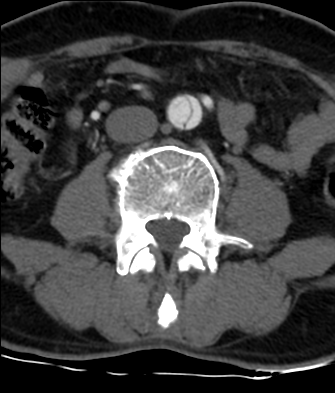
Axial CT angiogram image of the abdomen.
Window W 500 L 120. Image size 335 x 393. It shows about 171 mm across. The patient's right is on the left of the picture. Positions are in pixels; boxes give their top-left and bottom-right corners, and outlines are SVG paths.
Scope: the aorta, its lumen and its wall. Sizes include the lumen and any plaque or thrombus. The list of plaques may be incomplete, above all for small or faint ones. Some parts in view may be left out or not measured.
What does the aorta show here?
[{"segment": "abdominal aorta", "location": "x1=169 y1=97 x2=201 y2=127", "finding": "dissection", "size": "measuring 17 by 16 mm", "true lumen": "(x=179, y=111), on the right side, about 250 HU", "false lumen": "outline M190 97L198 102L201 117L194 126L187 127L186 121L194 110L189 104Z, along the left wall, about 260 HU"}]